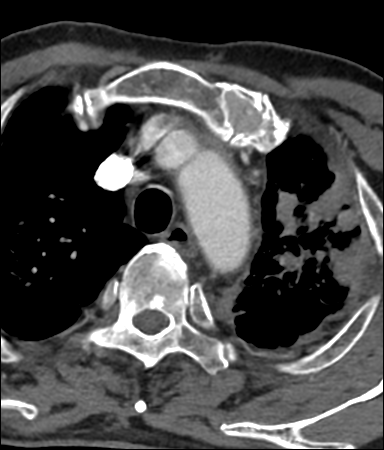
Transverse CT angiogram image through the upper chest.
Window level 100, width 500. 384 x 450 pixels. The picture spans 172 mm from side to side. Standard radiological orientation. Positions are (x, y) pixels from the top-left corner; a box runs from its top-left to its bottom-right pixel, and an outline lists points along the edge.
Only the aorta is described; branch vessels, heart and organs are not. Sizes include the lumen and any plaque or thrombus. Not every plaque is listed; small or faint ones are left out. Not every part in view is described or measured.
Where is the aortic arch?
(176, 138)-(248, 267).
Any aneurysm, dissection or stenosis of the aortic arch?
Not aneurysmal, dissected or narrowed.
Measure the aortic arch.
Cut lengthwise, about 25 mm wide.
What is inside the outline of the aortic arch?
Lumen: near 210 HU.